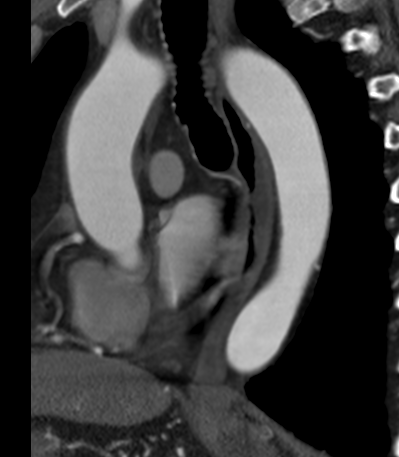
Oblique sagittal (candy-cane) CT angiogram reformat of the thoracic aorta.
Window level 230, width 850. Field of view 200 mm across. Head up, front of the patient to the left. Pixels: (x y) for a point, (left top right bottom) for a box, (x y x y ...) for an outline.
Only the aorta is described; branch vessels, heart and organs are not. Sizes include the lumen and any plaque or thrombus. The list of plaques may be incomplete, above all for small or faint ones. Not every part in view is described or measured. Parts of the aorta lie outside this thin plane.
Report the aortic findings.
Ascending aorta (68 46 161 210): no aneurysm, dissection or stenosis, greatest width here about 33 mm.
Descending thoracic aorta outline (238 51 249 51 271 61 290 79 313 121 329 191 319 252 310 265 287 329 275 352 249 370 236 367 228 359 228 339 240 313 269 287 280 271 284 230 276 171 269 149 228 85 228 59): single lumen, without aneurysm or stenosis, greatest width here about 28 mm.